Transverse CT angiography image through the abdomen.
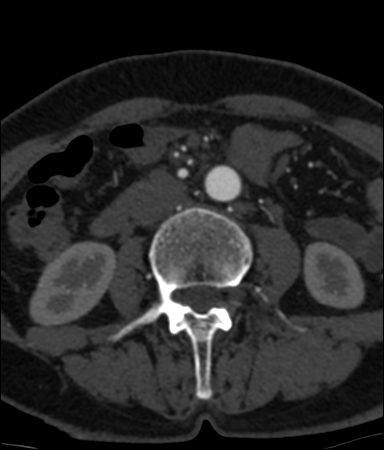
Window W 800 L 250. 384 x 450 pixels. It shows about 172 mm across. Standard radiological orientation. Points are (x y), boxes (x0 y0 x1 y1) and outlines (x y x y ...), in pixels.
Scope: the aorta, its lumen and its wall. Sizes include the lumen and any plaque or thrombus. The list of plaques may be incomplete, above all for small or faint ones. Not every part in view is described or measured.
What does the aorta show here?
[{"segment": "abdominal aorta", "location": "(206 167 239 200)", "finding": "not aneurysmal, dissected or narrowed", "size": "measuring 16 by 15 mm", "contrast-filled lumen": "about 400 HU"}]